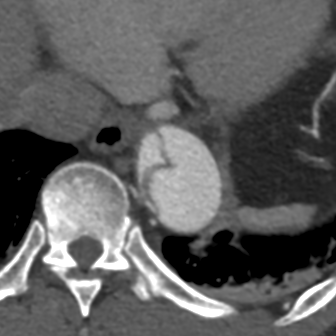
CT angiography of the chest, axial slice.
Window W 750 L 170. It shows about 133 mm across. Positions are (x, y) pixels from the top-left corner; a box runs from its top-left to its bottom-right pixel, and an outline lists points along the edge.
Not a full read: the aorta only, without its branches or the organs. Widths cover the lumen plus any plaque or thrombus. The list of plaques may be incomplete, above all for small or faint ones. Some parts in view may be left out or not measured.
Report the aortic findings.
Descending aorta (139, 126)-(219, 230): dissected, with a true and a false lumen, short axis about 29 mm (oblique cut). True lumen: (150, 151), along the right anterior wall, about 320 HU. False lumen: (187, 195), near 310 HU.